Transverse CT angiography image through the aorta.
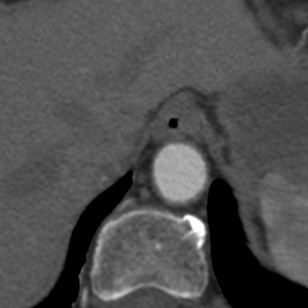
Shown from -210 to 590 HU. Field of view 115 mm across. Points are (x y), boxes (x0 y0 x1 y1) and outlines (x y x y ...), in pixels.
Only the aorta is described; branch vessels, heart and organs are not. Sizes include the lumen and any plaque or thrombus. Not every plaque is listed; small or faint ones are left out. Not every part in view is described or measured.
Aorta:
Aorta (153 144 204 201): not aneurysmal, dissected or narrowed, 22 x 19 mm.
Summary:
No aneurysm, dissection or stenosis here.